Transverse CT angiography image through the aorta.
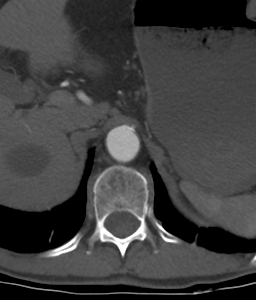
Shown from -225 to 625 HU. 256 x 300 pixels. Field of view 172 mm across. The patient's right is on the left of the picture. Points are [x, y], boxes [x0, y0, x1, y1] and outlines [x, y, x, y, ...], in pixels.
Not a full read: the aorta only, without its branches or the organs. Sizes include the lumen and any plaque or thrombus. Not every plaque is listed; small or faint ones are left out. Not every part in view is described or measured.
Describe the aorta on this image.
Aorta outline [118, 126, 127, 126, 134, 132, 138, 139, 138, 149, 131, 159, 118, 160, 108, 149, 107, 135, 112, 129]: single lumen, without aneurysm or stenosis, diameter about 23 mm.